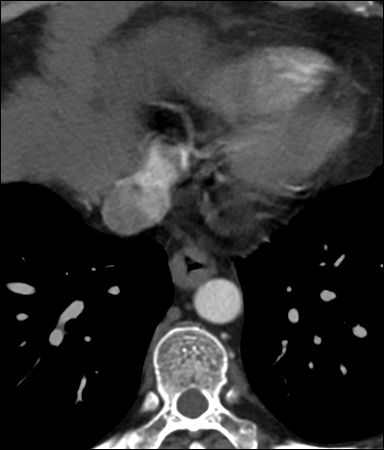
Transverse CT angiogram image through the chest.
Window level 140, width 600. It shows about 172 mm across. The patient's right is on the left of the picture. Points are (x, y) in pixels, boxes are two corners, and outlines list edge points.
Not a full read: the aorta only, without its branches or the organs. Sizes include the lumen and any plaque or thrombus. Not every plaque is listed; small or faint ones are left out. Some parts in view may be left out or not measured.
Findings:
Descending aorta (197, 281)-(239, 321): unremarkable, 19 x 18 mm.
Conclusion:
Normal aorta here.